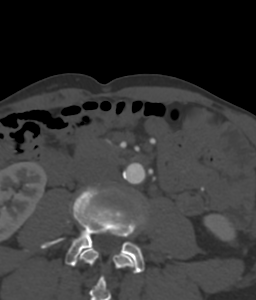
Transverse CT angiogram image through the abdomen.
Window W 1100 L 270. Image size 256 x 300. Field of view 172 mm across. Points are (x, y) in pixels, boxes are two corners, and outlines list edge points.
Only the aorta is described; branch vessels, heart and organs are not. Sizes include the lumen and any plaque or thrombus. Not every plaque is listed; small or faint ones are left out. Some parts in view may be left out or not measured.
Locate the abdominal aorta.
Outline (131, 164) (139, 164) (143, 170) (143, 178) (139, 182) (130, 182) (123, 177) (123, 173).
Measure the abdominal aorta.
Diameter about 14 mm.
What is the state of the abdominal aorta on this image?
No aneurysm, dissection or stenosis.
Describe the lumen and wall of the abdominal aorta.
Contrast-filled lumen: outline (131, 164) (139, 164) (141, 166) (143, 170) (143, 178) (141, 180) (139, 178) (127, 177) (126, 171). Calcified plaque: (124, 175), along the right posterior wall.